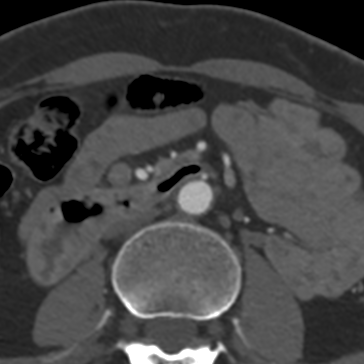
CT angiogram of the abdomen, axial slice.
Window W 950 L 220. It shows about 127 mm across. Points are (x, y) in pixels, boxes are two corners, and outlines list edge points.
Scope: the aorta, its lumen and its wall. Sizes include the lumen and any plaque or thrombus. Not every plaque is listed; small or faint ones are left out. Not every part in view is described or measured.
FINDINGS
Abdominal aorta (180, 180)-(211, 212): single lumen, without aneurysm or stenosis, 12 x 11 mm.
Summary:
No aneurysm, dissection or stenosis here.